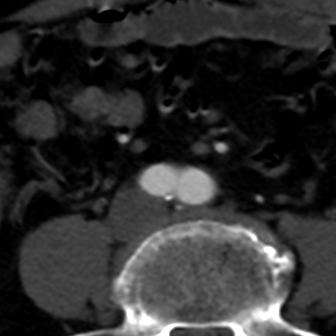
CT angiography of the abdomen, axial slice.
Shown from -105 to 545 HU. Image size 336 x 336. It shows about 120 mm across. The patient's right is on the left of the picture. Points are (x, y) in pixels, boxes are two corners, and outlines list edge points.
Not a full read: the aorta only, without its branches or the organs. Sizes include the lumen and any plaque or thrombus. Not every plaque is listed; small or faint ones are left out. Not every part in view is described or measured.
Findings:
Abdominal aorta outline (158, 163) (177, 169) (201, 169) (215, 183) (213, 196) (204, 203) (150, 196) (139, 185) (139, 177) (151, 165): without aneurysm or stenosis, short axis about 12 mm, close to where it divides. Lumen: near 320 HU.
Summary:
No aneurysm, dissection or stenosis here.